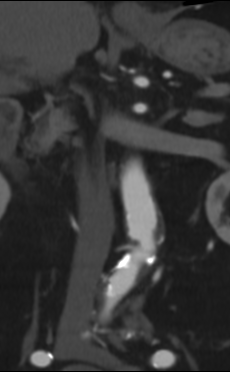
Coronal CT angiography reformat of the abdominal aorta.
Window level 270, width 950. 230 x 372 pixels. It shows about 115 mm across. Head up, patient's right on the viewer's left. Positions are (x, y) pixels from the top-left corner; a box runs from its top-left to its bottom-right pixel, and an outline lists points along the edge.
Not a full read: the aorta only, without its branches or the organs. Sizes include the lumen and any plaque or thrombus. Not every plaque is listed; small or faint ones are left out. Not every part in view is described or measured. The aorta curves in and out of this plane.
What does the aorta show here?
Abdominal aorta: outline (127, 160) (146, 168) (143, 175) (153, 205) (161, 212) (165, 237) (150, 273) (111, 307) (105, 307) (107, 299) (97, 296) (97, 286) (104, 276) (112, 275) (107, 272) (120, 263) (129, 245) (120, 181)
- finding: no aneurysm, dissection or stenosis
- size: greatest width here about 18 mm
- lumen: outline (130, 162) (139, 164) (149, 187) (155, 210) (154, 249) (139, 265) (129, 289) (107, 307) (105, 293) (112, 289) (109, 278) (118, 268) (128, 267) (132, 247) (139, 244) (128, 234) (127, 218) (130, 215) (126, 213) (122, 191) (122, 176), near 410 HU
- non-calcified wall material: (102, 290); outline (142, 262) (151, 267) (150, 273) (142, 277) (141, 281) (135, 285) (135, 278); outline (156, 207) (161, 212) (163, 225) (158, 236) (154, 237)
- wall calcification: (110, 287); (122, 263); (150, 260)